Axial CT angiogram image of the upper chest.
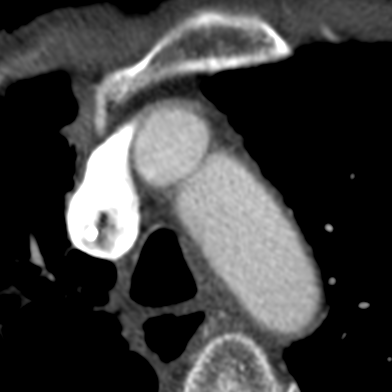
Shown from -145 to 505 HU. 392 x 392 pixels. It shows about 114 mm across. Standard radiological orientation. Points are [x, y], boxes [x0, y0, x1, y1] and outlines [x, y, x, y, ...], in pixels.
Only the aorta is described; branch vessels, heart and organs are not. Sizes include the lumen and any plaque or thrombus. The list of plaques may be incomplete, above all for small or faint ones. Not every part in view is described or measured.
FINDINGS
Aortic arch outline [156, 110, 185, 110, 200, 119, 222, 117, 235, 128, 240, 150, 286, 204, 314, 255, 327, 305, 327, 316, 316, 329, 287, 339, 269, 334, 188, 239, 172, 191, 149, 182, 138, 171, 126, 126, 131, 121, 147, 119]: single lumen, without aneurysm or stenosis, seen along its length, about 28 mm in width. Contrast-filled lumen: near 320 HU. Non-calcified plaque or thrombus: outline [211, 117, 222, 117, 235, 128, 235, 147, 252, 161, 256, 173, 248, 173, 223, 152, 206, 155, 209, 133, 204, 122]; outline [275, 196, 286, 204, 302, 240, 296, 239, 289, 222, 280, 214, 272, 199]; outline [319, 295, 327, 305, 327, 316, 316, 329, 287, 339, 267, 332, 268, 328, 286, 333, 297, 330, 310, 318].
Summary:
No aneurysm, dissection or stenosis here. Atherosclerosis, with non-calcified plaque or thrombus.